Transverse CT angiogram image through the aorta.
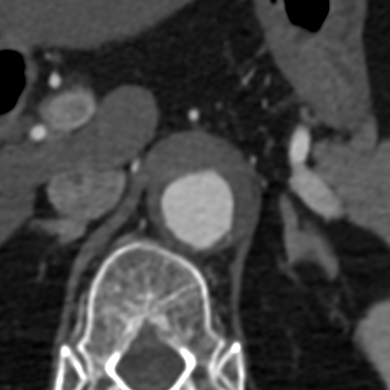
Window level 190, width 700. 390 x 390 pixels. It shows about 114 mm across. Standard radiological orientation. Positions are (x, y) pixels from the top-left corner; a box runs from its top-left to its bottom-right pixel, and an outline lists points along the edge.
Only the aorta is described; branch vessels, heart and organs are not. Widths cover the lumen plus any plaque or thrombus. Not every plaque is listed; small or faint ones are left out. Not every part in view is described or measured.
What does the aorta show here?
Aorta: (151, 141)-(253, 251)
- finding: non-enhancing thickening of the wall
- size: 33 x 30 mm
- contrast-filled lumen: outline (207, 171) (216, 173) (226, 183) (233, 204) (228, 229) (209, 246) (199, 247) (176, 236) (162, 210) (162, 197) (179, 178), on the posterior side, taking 45% of the vessel's area
- wall thickening: outline (172, 234) (193, 245) (194, 251) (182, 251) (168, 244) (163, 237), on the right posterior side; (187, 159), on the anterior side